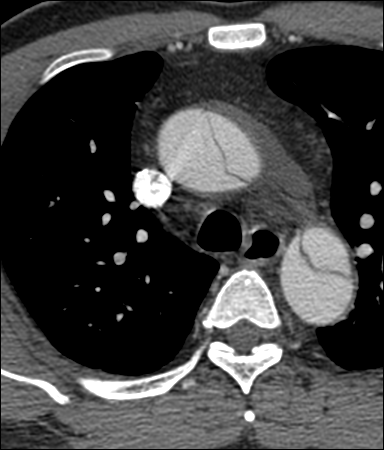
CT angiography of the chest, axial slice.
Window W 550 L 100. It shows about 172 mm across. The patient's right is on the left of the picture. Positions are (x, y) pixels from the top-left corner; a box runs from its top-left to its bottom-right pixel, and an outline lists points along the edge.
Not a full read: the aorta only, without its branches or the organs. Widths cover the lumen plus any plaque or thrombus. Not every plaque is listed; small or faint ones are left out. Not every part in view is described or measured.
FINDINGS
Ascending aorta (159, 110)-(258, 191): dissection, about 35 mm wide, cut at a slant. True lumen: outline (187, 110) (201, 110) (203, 113) (209, 111) (233, 123) (254, 147) (258, 159) (258, 172) (249, 179) (233, 173) (224, 161) (224, 152) (213, 134) (191, 119) (186, 114), along the left wall, near 210 HU. False lumen: outline (178, 113) (187, 116) (212, 134) (213, 142) (226, 164) (224, 171) (234, 177) (240, 186) (218, 191) (201, 191) (187, 186) (185, 181) (172, 179) (173, 173) (167, 174) (160, 160) (159, 135) (165, 123), along the right wall, near 210 HU.
Descending thoracic aorta (284, 228)-(351, 323): dissection, with two lumens, short axis about 30 mm (oblique cut). True lumen: outline (311, 228) (327, 230) (344, 246) (349, 271) (347, 275) (339, 270) (326, 272) (311, 262) (303, 249) (302, 241) (296, 240) (297, 236) (302, 237) (303, 233), along the anterior wall, near 220 HU. False lumen: outline (293, 241) (299, 243) (299, 254) (314, 272) (322, 271) (350, 279) (350, 299) (332, 321) (307, 321) (294, 311) (285, 296) (284, 256), on the posterior side, near 210 HU.
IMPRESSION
Dissection of the ascending aorta and descending thoracic aorta. The ascending aorta is involved: Stanford type A.